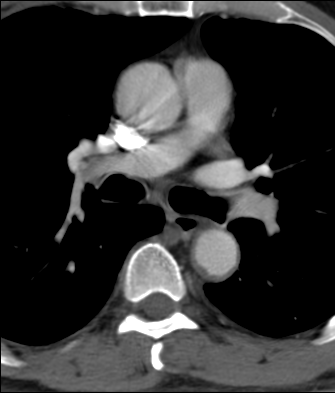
Axial CT angiography image of the chest.
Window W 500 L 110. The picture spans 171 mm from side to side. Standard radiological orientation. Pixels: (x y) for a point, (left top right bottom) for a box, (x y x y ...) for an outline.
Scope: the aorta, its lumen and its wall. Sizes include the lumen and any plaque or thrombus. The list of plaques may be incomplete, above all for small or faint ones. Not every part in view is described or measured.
Aorta:
Ascending aorta (114 62 180 129): single lumen, without dissection or stenosis; this cut does not show the true width, about 32 mm wide, cut at a slant.
Descending aorta (190 229 239 279): not aneurysmal, dissected or narrowed, 28 x 25 mm. Patent lumen: outline (214 229 217 231 220 229 227 233 236 245 235 264 222 275 210 274 195 258 195 248 199 237). Non-calcified plaque or thrombus: outline (199 229 203 229 204 232 198 237 194 248 194 258 197 264 206 269 210 275 219 276 235 266 235 271 227 278 206 279 194 268 190 261 190 245), along the right posterior wall.
Conclusion:
No dissection or stenosis here. Atherosclerosis, with non-calcified plaque or thrombus.